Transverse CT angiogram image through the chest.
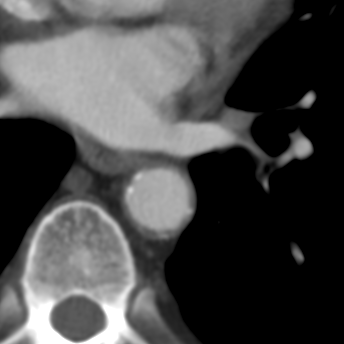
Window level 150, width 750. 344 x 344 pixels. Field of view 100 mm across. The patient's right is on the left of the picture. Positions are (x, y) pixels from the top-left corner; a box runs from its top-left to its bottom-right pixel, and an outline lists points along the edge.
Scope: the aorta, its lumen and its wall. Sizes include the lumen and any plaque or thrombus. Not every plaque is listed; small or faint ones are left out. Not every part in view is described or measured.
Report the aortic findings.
[{"segment": "descending thoracic aorta", "location": "(123, 164)-(193, 234)", "finding": "not aneurysmal, dissected or narrowed", "size": "about 21 mm across", "lumen": "outline (153, 168) (174, 170) (188, 189) (187, 214) (174, 229) (158, 231) (142, 225) (132, 217) (127, 205) (134, 190) (132, 180) (139, 180) (143, 170), about 280 HU"}]